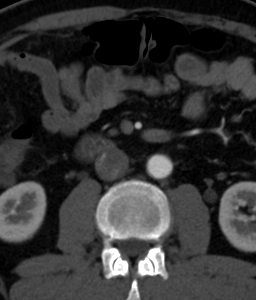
Axial CT angiography image of the abdomen.
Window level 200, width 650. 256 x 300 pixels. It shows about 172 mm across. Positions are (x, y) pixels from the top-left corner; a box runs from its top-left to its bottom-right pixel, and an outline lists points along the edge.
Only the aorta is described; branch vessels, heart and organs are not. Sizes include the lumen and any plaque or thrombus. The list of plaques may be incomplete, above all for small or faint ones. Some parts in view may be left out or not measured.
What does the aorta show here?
Abdominal aorta (148, 156)-(171, 177): not aneurysmal, dissected or narrowed, diameter about 16 mm.